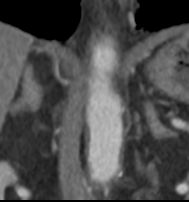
Coronal CT angiography reformat of the abdominal aorta.
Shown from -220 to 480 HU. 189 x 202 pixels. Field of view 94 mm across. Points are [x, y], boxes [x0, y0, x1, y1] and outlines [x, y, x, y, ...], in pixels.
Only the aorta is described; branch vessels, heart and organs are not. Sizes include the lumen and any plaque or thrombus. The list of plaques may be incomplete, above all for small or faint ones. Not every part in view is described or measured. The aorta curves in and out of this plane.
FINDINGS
Aorta from the diaphragm to the abdominal part [87, 40, 122, 181]: single lumen, without aneurysm or stenosis, only partly in this plane.
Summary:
No aneurysm, dissection or stenosis here.